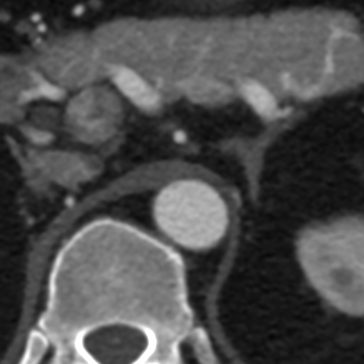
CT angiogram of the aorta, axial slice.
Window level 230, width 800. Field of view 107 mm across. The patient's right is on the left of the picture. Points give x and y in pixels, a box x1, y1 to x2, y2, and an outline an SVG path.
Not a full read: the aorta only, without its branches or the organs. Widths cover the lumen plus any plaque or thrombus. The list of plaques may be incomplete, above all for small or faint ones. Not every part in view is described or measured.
Aorta:
Aorta outline M176 180L205 182L227 208L224 234L208 247L180 245L157 224L155 198Z: normal, 22 x 19 mm.
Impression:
Normal aorta here.